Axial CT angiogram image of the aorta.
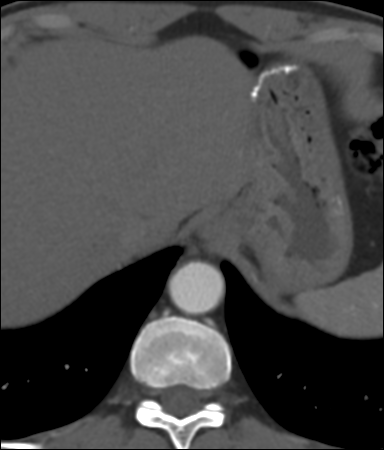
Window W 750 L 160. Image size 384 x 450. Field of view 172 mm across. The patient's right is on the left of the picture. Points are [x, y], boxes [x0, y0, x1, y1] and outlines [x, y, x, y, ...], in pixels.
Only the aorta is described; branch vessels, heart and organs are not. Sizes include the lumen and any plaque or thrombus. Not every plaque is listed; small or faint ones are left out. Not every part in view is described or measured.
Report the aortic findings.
Aorta: outline [190, 263, 206, 264, 221, 278, 221, 293, 206, 311, 186, 311, 176, 304, 171, 294, 173, 277]
- finding: single lumen, without aneurysm or stenosis
- size: diameter about 23 mm
- contrast-filled lumen: about 300 HU